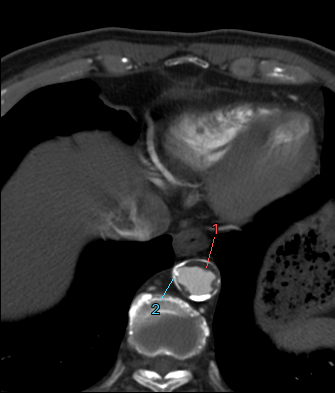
Axial CT angiography image of the aorta.
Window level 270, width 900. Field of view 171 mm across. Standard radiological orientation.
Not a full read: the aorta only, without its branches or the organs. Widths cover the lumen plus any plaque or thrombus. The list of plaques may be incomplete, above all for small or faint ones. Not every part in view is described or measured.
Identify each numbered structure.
1. Wall thickening in the aorta.
2. Calcified plaque in the aorta.
Non-enhancing wall thickening of the aorta. Calcified plaque.